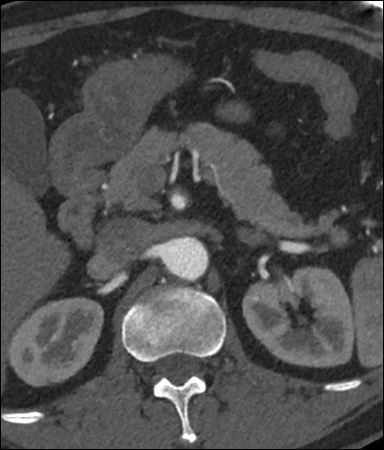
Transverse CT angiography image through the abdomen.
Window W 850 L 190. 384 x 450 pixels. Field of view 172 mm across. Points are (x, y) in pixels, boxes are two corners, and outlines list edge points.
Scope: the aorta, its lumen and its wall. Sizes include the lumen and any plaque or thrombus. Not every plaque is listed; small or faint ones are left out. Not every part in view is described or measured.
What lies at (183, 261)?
Lumen of the abdominal aorta.
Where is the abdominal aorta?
(162, 239)-(206, 279).
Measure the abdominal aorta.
Measuring 21 by 18 mm.
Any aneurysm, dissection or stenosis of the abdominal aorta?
Single lumen, without aneurysm or stenosis.
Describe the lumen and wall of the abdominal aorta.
Lumen: about 420 HU.